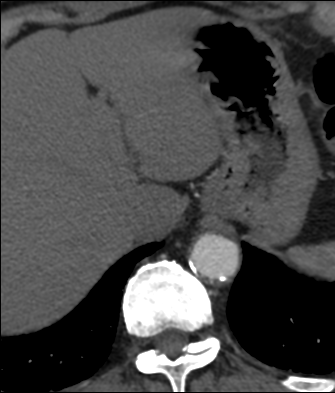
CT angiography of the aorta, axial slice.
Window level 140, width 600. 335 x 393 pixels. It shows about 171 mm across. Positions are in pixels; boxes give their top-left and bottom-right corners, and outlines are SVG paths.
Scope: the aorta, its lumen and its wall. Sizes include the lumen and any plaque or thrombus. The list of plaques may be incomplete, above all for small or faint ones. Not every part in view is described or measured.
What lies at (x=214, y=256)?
Lumen of the aorta.
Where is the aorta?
Outline M204 236L222 237L236 246L235 269L224 279L208 278L205 274H195L190 269L189 259L195 245Z.
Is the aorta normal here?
Single lumen, without aneurysm or stenosis.
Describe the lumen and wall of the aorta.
Lumen: about 230 HU. Wall calcification: (x=193, y=268), on the right posterior side; (x=222, y=278), on the left posterior side.
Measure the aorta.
About 24 mm across.